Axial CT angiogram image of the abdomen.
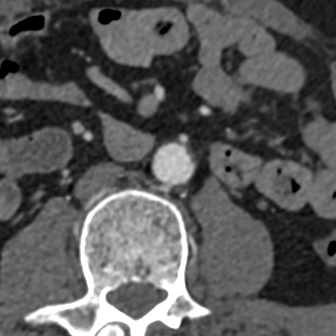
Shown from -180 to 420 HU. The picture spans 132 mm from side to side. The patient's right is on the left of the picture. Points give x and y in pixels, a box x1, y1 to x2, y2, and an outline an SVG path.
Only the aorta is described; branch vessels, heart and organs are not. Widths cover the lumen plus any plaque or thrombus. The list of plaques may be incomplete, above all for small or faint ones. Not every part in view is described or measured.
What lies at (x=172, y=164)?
Lumen of the abdominal aorta.
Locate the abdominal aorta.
Outline M169 144L181 146L188 155L191 172L184 181L167 183L156 175L155 156L163 146Z.
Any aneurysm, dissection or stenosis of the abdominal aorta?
No aneurysm, dissection or stenosis.
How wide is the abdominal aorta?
Measuring 16 by 14 mm.
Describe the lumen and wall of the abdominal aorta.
Lumen: about 270 HU.